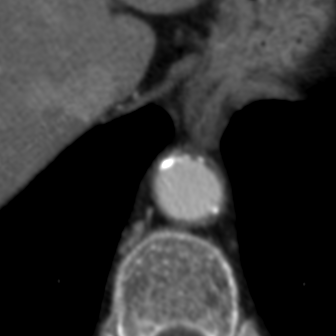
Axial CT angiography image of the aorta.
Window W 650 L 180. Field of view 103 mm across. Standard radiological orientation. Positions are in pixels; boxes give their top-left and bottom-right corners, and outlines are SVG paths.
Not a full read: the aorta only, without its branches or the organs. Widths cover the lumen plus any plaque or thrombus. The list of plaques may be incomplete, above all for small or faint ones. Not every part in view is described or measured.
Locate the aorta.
x1=158 y1=152 x2=220 y2=219.
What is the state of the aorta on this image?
No aneurysm, dissection or stenosis.
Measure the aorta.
Measuring 22 by 18 mm.
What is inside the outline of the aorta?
Patent lumen: about 270 HU. Wall calcification: (x=166, y=163), on the right anterior side; (x=215, y=209), along the left posterior wall.